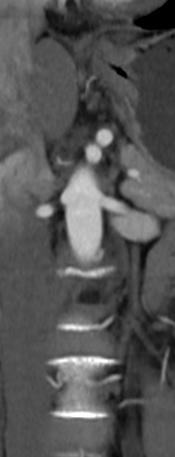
Coronal CT angiography reformat of the abdominal aorta.
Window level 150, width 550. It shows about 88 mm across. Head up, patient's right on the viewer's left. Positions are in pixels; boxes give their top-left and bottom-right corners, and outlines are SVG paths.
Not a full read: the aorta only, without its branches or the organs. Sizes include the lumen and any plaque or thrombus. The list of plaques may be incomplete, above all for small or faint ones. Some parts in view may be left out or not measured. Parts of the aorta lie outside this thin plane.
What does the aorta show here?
Abdominal aorta outline M82 167H87L91 172L95 185L107 199L105 205L100 209L101 236L94 255L95 259H81L72 248L67 228L66 205L62 201L64 190L75 172Z: unremarkable, greatest width here about 18 mm.